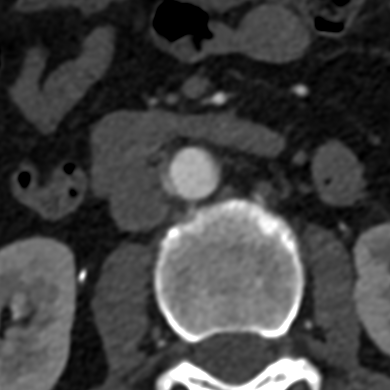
CT angiogram of the abdomen, axial slice.
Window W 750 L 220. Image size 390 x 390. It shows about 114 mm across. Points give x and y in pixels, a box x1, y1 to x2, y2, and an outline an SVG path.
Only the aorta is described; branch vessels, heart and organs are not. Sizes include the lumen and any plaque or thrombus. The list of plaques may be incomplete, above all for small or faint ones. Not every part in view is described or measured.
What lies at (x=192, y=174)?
Contrast-filled lumen of the abdominal aorta.
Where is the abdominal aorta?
x1=169 y1=149 x2=214 y2=198.
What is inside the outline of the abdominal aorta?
Contrast-filled lumen: near 350 HU.
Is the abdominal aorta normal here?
Unremarkable.
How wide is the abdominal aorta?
About 14 mm across.